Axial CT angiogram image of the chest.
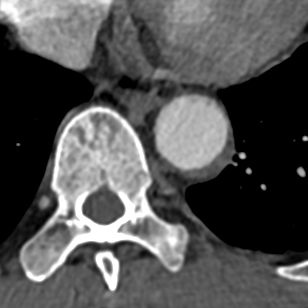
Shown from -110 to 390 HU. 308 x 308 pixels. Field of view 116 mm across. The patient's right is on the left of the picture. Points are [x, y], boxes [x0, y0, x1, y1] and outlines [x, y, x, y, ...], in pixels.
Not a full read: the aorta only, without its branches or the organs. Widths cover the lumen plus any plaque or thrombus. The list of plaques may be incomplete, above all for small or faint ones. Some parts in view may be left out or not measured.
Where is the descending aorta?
Outline [180, 97, 211, 100, 232, 129, 236, 141, 234, 156, 229, 166, 216, 177, 203, 181, 184, 177, 157, 147, 160, 113].
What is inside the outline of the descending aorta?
Lumen: [190, 133]. Non-calcified plaque or thrombus: outline [229, 128, 234, 134, 236, 148, 232, 161, 221, 174, 196, 181, 177, 172, 179, 168, 198, 169, 209, 164, 223, 150], on the left posterior side, about 60 HU.
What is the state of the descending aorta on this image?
Mildly dilated; no dissection or stenosis.
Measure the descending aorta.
34 x 28 mm.